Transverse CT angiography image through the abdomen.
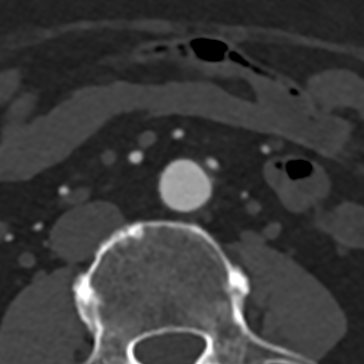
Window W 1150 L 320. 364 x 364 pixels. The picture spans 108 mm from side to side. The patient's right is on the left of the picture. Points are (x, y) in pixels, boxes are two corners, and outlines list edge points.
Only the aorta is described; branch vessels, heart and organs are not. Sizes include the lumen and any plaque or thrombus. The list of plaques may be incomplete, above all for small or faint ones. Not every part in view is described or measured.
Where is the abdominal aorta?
(161, 162)-(210, 209).
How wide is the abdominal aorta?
15 x 14 mm.
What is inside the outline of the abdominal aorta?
Contrast-filled lumen: about 460 HU.
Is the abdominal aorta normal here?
Not aneurysmal, dissected or narrowed.